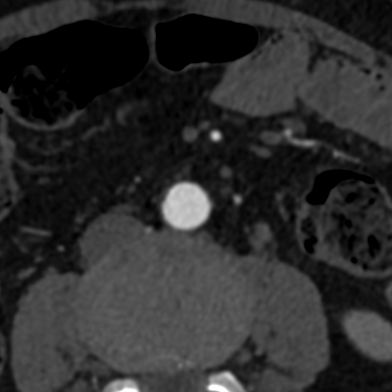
Transverse CT angiography image through the abdomen.
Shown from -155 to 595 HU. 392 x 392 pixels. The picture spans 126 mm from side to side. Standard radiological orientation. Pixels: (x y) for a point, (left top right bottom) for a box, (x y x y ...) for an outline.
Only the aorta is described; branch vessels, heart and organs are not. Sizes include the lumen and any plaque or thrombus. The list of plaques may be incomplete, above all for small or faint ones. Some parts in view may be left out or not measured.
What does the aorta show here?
[{"segment": "abdominal aorta", "location": "(163 183 208 228)", "finding": "not aneurysmal, dissected or narrowed", "size": "diameter about 15 mm", "patent lumen": "near 410 HU"}]